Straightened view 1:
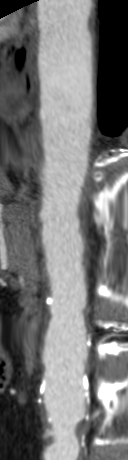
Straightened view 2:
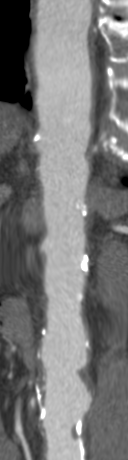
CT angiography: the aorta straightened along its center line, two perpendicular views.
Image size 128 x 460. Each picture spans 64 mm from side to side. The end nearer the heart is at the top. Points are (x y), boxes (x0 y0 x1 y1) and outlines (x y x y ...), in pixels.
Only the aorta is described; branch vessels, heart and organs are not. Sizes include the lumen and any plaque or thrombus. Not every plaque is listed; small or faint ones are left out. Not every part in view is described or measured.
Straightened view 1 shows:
Aorta from the descending thoracic part to the abdominal part (34 0 96 459): single lumen, without aneurysm or stenosis, up to about 28 mm wide on this picture. Non-calcified plaque or thrombus: outline (43 258 46 259 46 269 51 285 50 295 43 294 45 288 40 266); (80 210); outline (80 420 87 424 88 428 84 429 84 437 77 439 75 428). Wall calcification: (42 388); (49 301); (85 381); (88 343).
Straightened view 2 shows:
Aorta from the descending thoracic part to the abdominal part (32 0 95 459): no aneurysm, dissection or stenosis, up to about 28 mm wide on this picture. Non-calcified plaque or thrombus: (83 376); (89 37). Wall calcification: (43 413); (78 426); (84 267).
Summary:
No aneurysm, dissection or stenosis here. Atherosclerosis, with calcified and non-calcified wall material.